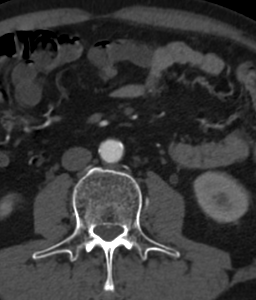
CT angiography of the abdomen, axial slice.
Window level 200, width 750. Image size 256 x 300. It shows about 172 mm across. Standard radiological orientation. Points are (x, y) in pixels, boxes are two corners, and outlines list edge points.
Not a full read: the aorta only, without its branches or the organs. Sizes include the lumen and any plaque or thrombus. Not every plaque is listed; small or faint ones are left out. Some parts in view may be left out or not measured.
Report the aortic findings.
[{"segment": "abdominal aorta", "location": "(98, 140)-(122, 162)", "finding": "single lumen, without aneurysm or stenosis", "size": "diameter about 16 mm", "wall calcification": "(120, 145), along the left anterior wall"}]